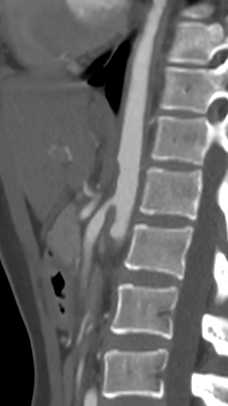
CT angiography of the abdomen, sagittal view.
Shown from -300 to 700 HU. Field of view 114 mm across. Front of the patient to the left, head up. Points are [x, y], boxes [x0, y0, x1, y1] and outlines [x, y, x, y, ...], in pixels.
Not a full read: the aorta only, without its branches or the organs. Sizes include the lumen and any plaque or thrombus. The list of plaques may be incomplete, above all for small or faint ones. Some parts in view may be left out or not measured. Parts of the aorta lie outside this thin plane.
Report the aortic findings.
Aorta from the descending thoracic part to the abdominal part outline [154, 0, 164, 0, 159, 9, 160, 15, 153, 32, 147, 66, 136, 192, 125, 232, 122, 238, 116, 238, 111, 235, 111, 227, 117, 215, 113, 197, 121, 172, 119, 149, 136, 52, 146, 30, 148, 15, 155, 5]: not aneurysmal, dissected or narrowed, up to about 10 mm wide on this picture.